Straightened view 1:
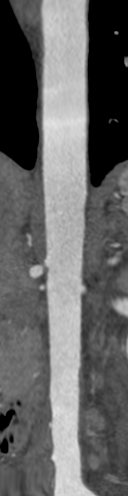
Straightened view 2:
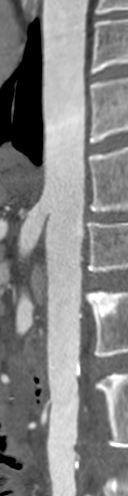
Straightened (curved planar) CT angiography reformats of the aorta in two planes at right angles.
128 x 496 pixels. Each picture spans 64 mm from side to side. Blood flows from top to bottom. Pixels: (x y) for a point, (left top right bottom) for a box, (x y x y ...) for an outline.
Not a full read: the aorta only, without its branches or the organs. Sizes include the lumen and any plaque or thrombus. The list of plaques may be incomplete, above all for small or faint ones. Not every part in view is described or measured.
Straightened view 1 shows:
Aorta from the descending thoracic part to the abdominal part: outline (43 0 85 0 85 197 80 270 84 289 77 373 82 386 76 431 80 478 90 491 83 495 54 495 55 488 46 479 34 487 28 462 44 453 43 445 52 438 53 416 45 261)
- finding: single lumen, without aneurysm or stenosis
- size: greatest width here about 22 mm
- non-calcified wall material: outline (38 455 50 458 53 467 47 479 34 486 30 472 32 466 28 460); (48 451)
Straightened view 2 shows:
Aorta from the descending thoracic part to the abdominal part: (39 0 95 495)
- finding: not aneurysmal, dissected or narrowed
- size: greatest width here about 21 mm
- non-calcified wall material: (76 478); (81 447)
- wall calcification: (76 464); (78 371)
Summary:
No aneurysm, dissection or stenosis here. Atherosclerosis, with calcified plaque and non-calcified plaque or thrombus.